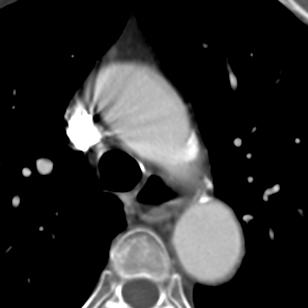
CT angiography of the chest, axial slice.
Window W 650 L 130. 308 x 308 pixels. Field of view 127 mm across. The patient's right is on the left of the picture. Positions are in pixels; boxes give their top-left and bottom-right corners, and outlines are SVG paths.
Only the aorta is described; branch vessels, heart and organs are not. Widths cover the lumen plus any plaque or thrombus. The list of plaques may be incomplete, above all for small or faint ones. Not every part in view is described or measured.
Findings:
Ascending aorta x1=94 y1=66 x2=197 y2=175: single lumen, without aneurysm or stenosis, seen along its length, about 28 mm in width. Patent lumen: about 280 HU. Wall calcification: (x=192, y=150).
Descending aorta x1=173 y1=196 x2=239 y2=279: no aneurysm, dissection or stenosis, about 27 mm wide, cut at a slant. Patent lumen: about 280 HU. Wall calcification: (x=203, y=200), on the anterior side.
Impression:
No aneurysm, dissection or stenosis here. Atherosclerosis, with aortic wall calcification.